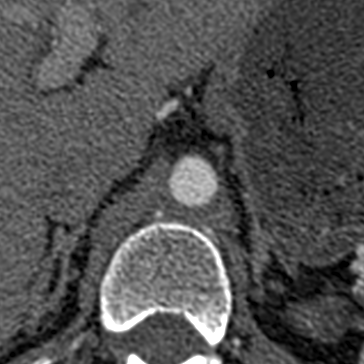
Transverse CT angiography image through the aorta.
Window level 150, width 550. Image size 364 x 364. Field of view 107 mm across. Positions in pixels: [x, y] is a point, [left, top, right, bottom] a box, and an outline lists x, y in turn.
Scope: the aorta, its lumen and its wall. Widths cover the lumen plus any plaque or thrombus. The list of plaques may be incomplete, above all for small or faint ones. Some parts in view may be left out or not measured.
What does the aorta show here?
Aorta outline [183, 156, 200, 156, 218, 179, 218, 189, 204, 205, 181, 205, 169, 191, 169, 177]: not aneurysmal, dissected or narrowed, diameter about 15 mm. Lumen: about 250 HU.